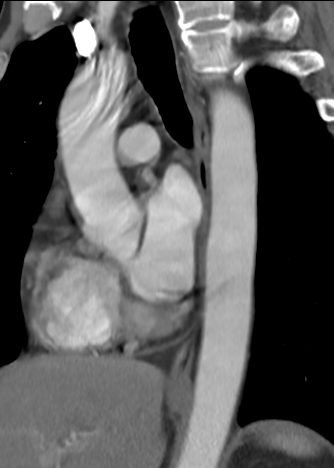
CT angiogram, oblique sagittal view along the aortic arch.
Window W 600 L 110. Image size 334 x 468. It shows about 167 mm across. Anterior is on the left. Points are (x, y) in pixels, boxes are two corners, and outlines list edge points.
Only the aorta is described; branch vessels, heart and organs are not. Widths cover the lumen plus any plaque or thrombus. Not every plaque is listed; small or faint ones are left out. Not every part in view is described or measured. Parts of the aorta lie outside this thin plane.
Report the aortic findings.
Ascending aorta outline (103, 45) (114, 45) (126, 65) (125, 92) (116, 126) (115, 156) (118, 173) (133, 215) (134, 226) (131, 231) (117, 229) (111, 224) (88, 224) (76, 196) (64, 150) (62, 115) (66, 97) (87, 63) (91, 51): single lumen, without aneurysm or stenosis, greatest width here about 28 mm.
Aorta from the descending thoracic part to the diaphragm outline (221, 90) (232, 92) (239, 99) (251, 128) (254, 241) (257, 246) (248, 336) (240, 389) (218, 464) (216, 467) (177, 467) (194, 411) (194, 377) (200, 374) (207, 326) (212, 238) (212, 141) (215, 98): single lumen, without aneurysm or stenosis, greatest width here about 22 mm.